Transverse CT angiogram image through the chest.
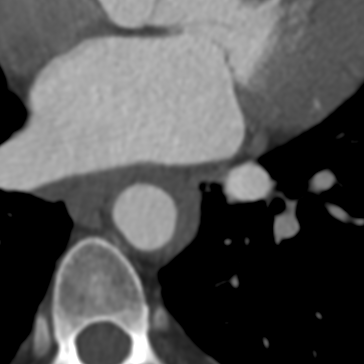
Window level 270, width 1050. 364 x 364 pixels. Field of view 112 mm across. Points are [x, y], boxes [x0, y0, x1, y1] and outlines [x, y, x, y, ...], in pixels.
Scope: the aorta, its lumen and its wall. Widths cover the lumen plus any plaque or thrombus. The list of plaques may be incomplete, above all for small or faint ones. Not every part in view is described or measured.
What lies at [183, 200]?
Wall thickening in the descending thoracic aorta.
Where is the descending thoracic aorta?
[113, 168, 197, 252].
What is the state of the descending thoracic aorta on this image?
Non-enhancing thickening of the wall.
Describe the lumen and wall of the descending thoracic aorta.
Contrast-filled lumen: outline [135, 184, 151, 184, 173, 199, 175, 228, 171, 239, 160, 248, 135, 248, 113, 221, 117, 195], on the right posterior side, 60% of the cross-section. Wall thickening: outline [144, 168, 172, 170, 195, 193, 195, 228, 173, 250, 160, 249, 172, 239, 176, 228, 174, 199, 151, 183, 124, 182], on the left anterior side, about 70 HU.
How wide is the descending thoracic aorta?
26 x 26 mm.